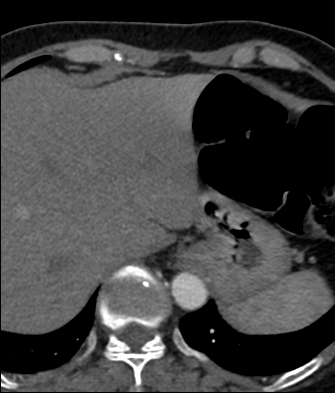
Axial CT angiography image of the aorta.
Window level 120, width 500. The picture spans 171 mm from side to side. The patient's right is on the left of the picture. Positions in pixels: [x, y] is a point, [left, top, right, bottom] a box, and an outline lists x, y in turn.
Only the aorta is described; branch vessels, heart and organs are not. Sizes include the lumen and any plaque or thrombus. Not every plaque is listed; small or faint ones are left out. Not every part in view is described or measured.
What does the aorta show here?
Aorta: [173, 274, 205, 307]
- finding: not aneurysmal, dissected or narrowed
- size: measuring 18 by 16 mm